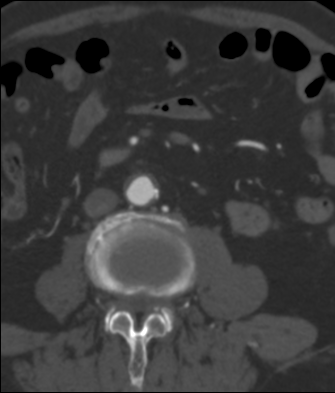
CT angiogram of the abdomen, axial slice.
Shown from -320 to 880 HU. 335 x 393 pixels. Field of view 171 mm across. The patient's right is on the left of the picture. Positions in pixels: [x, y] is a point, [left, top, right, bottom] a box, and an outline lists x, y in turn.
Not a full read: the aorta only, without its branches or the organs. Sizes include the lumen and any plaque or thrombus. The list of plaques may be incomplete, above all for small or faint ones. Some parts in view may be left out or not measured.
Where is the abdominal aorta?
[123, 173, 159, 205].
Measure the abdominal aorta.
19 x 17 mm.
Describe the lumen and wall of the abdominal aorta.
Patent lumen: [141, 191].
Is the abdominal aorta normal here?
Single lumen, without aneurysm or stenosis.